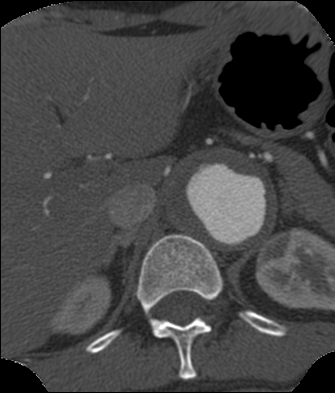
CT angiogram of the aorta, axial slice.
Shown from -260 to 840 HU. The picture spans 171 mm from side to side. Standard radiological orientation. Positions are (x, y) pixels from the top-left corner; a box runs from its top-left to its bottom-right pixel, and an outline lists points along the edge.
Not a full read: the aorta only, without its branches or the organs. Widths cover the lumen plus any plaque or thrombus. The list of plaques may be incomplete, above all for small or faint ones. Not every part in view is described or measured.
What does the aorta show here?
[{"segment": "aorta", "location": "(172, 153)-(271, 244)", "finding": "aneurysm", "size": "about 50 mm across", "patent lumen": "outline (215, 164) (224, 165) (240, 176) (258, 178) (264, 190) (262, 195) (265, 199) (265, 206) (264, 213) (261, 215) (260, 228) (253, 235) (248, 234) (244, 239) (234, 243) (227, 243) (221, 241) (219, 237) (216, 239) (212, 236) (193, 209) (187, 192) (191, 178) (201, 169)", "non-calcified plaque or thrombus": "(184, 212), nearly circumferential"}]